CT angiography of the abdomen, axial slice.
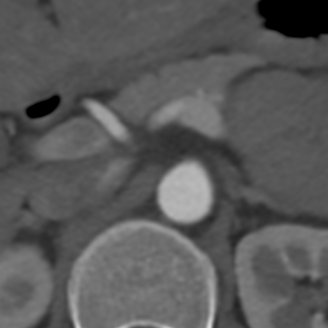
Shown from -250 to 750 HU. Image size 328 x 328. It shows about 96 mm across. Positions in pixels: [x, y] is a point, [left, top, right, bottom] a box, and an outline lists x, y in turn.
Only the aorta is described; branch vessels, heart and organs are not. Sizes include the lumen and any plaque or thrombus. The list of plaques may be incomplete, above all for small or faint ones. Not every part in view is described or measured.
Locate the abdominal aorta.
[159, 162, 211, 220].
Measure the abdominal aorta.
Measuring 18 by 15 mm.
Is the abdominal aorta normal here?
Unremarkable.
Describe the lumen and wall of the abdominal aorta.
Patent lumen: near 450 HU.